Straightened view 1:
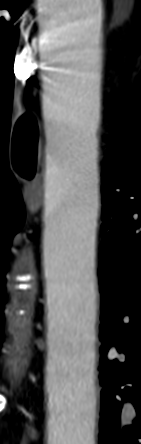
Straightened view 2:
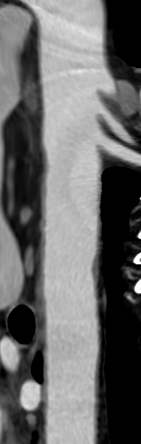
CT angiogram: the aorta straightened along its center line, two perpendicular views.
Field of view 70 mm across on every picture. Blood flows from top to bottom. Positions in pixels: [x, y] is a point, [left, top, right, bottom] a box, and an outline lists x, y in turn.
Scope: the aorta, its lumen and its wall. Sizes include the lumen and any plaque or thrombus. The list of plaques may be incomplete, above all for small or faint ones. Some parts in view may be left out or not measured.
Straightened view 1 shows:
Aorta from the ascending part to the descending thoracic part outline [37, 0, 100, 0, 101, 3, 100, 106, 95, 135, 98, 207, 94, 245, 94, 443, 47, 443, 48, 310, 43, 233, 47, 140, 42, 107, 43, 81, 37, 70, 35, 44, 40, 30, 36, 19]: no aneurysm, dissection or stenosis, greatest width here about 32 mm.
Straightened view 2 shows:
Aorta from the ascending part to the descending thoracic part outline [23, 0, 100, 0, 102, 7, 101, 66, 106, 83, 97, 117, 103, 148, 97, 148, 100, 173, 95, 208, 94, 443, 46, 443, 45, 113, 40, 24]: single lumen, without aneurysm or stenosis, greatest width here about 32 mm. Non-calcified plaque or thrombus: [94, 268].
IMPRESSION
No aneurysm, dissection or stenosis here. Atherosclerosis, with non-calcified plaque or thrombus.